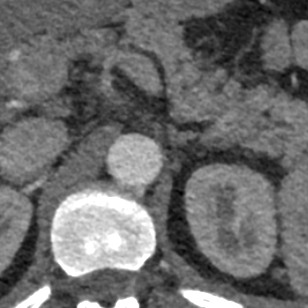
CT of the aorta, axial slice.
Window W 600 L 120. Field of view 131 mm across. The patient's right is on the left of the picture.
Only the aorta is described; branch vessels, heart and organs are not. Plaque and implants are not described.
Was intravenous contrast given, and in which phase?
Arterial phase. Attenuation in the aorta is near 240 HU.
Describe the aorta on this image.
Normal aorta.